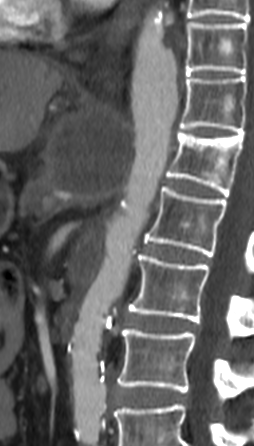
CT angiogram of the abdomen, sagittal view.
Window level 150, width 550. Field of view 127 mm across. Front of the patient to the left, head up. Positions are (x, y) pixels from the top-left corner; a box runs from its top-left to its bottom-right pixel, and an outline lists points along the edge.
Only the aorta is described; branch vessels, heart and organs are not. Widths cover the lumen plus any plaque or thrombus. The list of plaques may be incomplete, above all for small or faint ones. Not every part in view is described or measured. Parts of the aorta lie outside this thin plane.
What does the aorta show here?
Aorta from the descending thoracic part to the abdominal part: outline (162, 5) (177, 31) (179, 98) (154, 213) (130, 255) (120, 291) (125, 304) (108, 332) (107, 420) (98, 430) (81, 430) (69, 420) (68, 331) (103, 267) (108, 216) (122, 197) (124, 172) (135, 162) (131, 66) (137, 37)
- finding: no aneurysm, dissection or stenosis
- size: greatest width here about 24 mm
- patent lumen: (155, 91), near 220 HU
- non-calcified wall material: (69, 372); (151, 208); (169, 38)
- wall calcification: (102, 365); (102, 379); (109, 325); (123, 204); (160, 15)